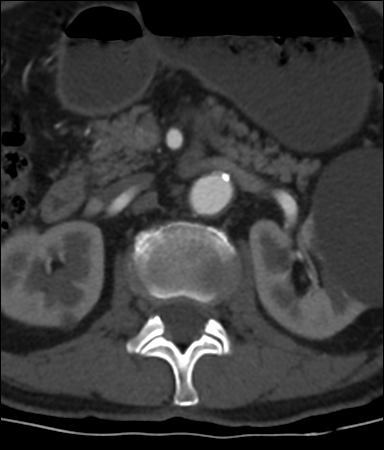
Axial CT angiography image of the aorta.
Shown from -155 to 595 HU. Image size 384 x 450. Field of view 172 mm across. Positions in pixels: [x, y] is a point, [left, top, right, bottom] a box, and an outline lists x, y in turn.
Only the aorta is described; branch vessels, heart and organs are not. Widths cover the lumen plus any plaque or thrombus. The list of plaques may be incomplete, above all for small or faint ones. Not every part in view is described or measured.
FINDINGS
Aorta [191, 174, 231, 213]: not aneurysmal, dissected or narrowed, about 16 mm wide, cut at a slant. Patent lumen: near 350 HU. Calcified plaque: [225, 177], along the left anterior wall.
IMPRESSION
No aneurysm, dissection or stenosis here. Atherosclerosis, with calcified plaque.